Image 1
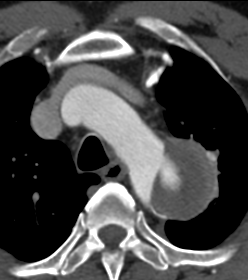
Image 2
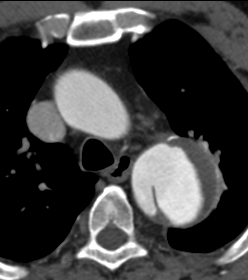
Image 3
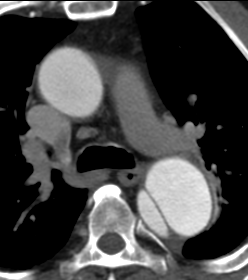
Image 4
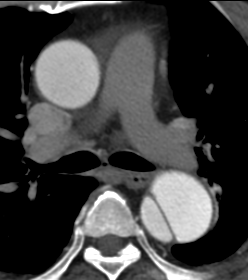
Axial CT angiography series of the aorta from top to bottom.
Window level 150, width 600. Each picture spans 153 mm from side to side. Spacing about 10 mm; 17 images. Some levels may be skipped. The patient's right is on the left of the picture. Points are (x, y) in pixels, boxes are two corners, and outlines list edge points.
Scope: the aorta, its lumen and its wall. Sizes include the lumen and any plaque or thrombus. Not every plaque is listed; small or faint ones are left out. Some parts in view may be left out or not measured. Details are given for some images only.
Image 4. Ascending aorta (36, 41)-(97, 106): slightly wide (borderline), with no dissection or stenosis, about 39 mm across. Descending thoracic aorta (141, 171)-(217, 243): dissected and aneurysmal, 46 x 42 mm. True lumen: (158, 220), along the right posterior wall. False lumen: (185, 201), near 350 HU.
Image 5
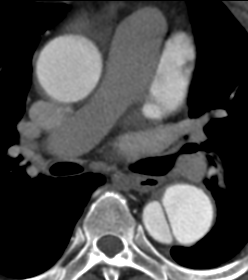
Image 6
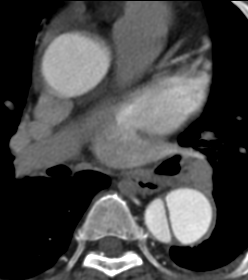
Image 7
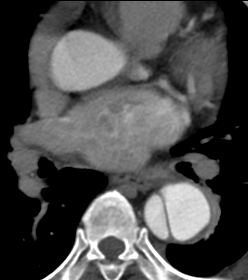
Image 6. Ascending aorta (42, 34)-(108, 97): wider than usual, 42 x 38 mm. Descending thoracic aorta (145, 187)-(214, 245): dissected and aneurysmal, 42 x 35 mm. True lumen: (156, 215), on the right side. False lumen: (190, 214), along the left wall, near 360 HU.
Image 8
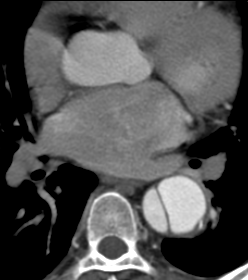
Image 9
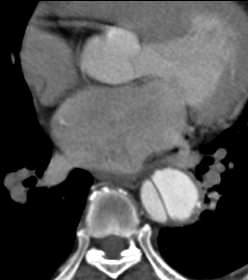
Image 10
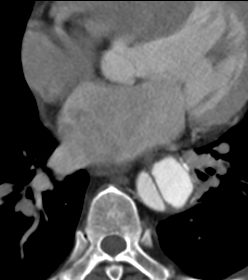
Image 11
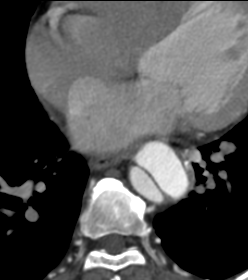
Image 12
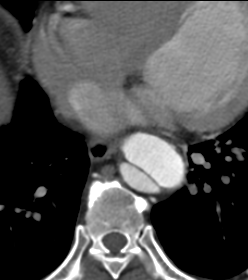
Image 12. Descending thoracic aorta (119, 138)-(187, 193): dissected, with a true and a false lumen, short axis about 34 mm (oblique cut). True lumen: (136, 178), along the right posterior wall. False lumen: (159, 160), on the left anterior side, near 360 HU.
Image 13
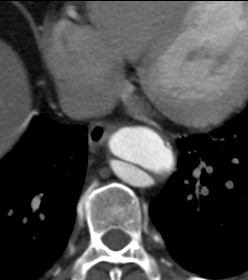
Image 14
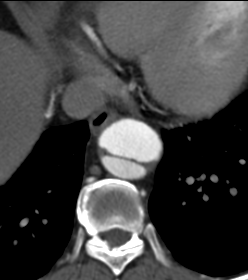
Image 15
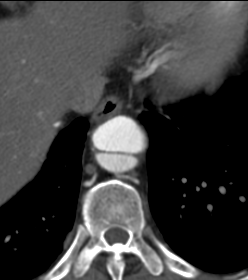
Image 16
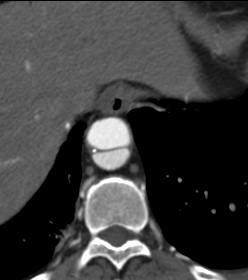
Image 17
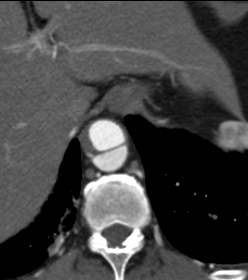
Image 14. Descending thoracic aorta (98, 120)-(162, 178): dissected, with a true and a false lumen, measuring 38 by 36 mm. True lumen: (119, 166), along the posterior wall. False lumen: (134, 140), along the anterior wall, about 380 HU.
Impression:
Aneurysm of the aortic arch and descending thoracic aorta, seen from images 1 to 7, widest on image 2 (short axis about 49 mm). Dissection of the descending thoracic aorta, seen from images 2 to 17, widest on image 2 (short axis about 49 mm). Mild dilatation of the ascending aorta, seen on image 6. Stanford type B dissection, since the ascending aorta is not involved.